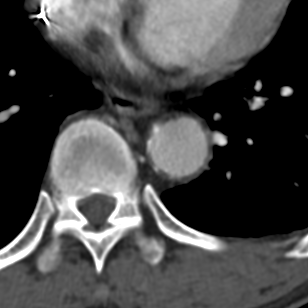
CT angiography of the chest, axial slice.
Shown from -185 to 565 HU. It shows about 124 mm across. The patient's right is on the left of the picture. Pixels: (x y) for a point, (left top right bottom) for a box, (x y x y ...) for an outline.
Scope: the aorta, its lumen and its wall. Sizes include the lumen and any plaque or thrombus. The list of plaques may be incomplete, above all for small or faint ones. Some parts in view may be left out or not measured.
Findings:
Descending aorta (145 116 211 179): not aneurysmal, dissected or narrowed, 27 x 26 mm. Contrast-filled lumen: outline (180 119 196 122 204 134 206 151 196 169 188 174 172 176 154 161 149 150 150 139 155 129 161 130 166 125 176 134), about 260 HU. Non-calcified plaque or thrombus: (171 120), on the anterior side.
Impression:
No aneurysm, dissection or stenosis here. Non-calcified plaque or thrombus.